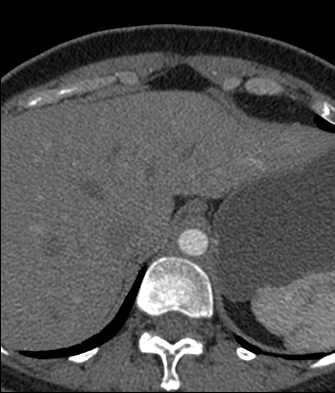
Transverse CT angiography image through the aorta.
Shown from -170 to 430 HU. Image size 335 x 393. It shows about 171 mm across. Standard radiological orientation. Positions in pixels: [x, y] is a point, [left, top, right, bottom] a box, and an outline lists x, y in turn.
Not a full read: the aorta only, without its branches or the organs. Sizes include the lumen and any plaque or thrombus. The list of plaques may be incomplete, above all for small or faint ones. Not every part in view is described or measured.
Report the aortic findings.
Aorta: outline [186, 229, 199, 229, 207, 237, 206, 250, 198, 256, 189, 256, 179, 249, 178, 237]
- finding: single lumen, without aneurysm or stenosis
- size: measuring 16 by 14 mm